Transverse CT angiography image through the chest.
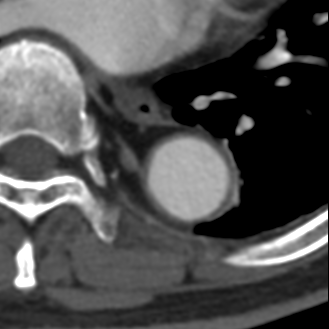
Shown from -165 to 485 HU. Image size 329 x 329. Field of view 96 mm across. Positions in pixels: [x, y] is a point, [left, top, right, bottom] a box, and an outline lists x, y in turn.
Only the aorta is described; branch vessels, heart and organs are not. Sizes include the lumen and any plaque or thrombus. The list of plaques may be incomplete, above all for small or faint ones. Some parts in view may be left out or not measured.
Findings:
Descending aorta [150, 136, 231, 218]: no aneurysm, dissection or stenosis, diameter about 24 mm.
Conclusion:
No aneurysm, dissection or stenosis here.